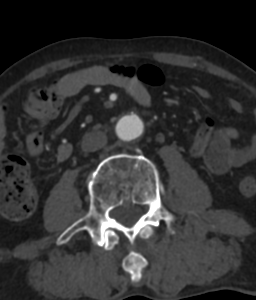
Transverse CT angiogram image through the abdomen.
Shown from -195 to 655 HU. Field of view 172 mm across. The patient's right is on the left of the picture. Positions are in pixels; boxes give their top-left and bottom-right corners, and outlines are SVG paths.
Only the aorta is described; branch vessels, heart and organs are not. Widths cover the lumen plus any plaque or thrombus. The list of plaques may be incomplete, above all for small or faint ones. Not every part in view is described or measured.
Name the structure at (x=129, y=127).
Lumen of the abdominal aorta.
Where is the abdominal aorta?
x1=116 y1=113 x2=142 y2=140.
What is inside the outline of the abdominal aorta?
Lumen: about 370 HU.
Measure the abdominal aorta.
About 18 mm across.
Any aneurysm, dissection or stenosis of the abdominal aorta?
No aneurysm, dissection or stenosis.